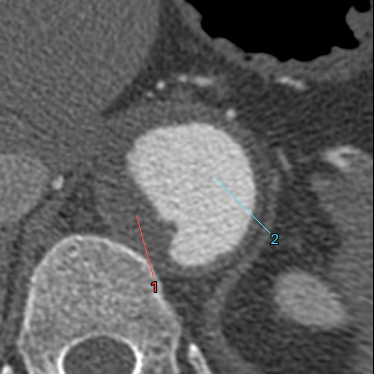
CT angiography of the aorta, axial slice.
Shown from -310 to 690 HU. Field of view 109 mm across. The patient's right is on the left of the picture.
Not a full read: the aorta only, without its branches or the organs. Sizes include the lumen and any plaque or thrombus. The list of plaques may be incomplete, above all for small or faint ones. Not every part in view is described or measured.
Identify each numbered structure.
1. Non-calcified plaque or thrombus in the aorta.
2. Lumen of the aorta.
Aneurysm of the aorta. Non-calcified plaque or thrombus.